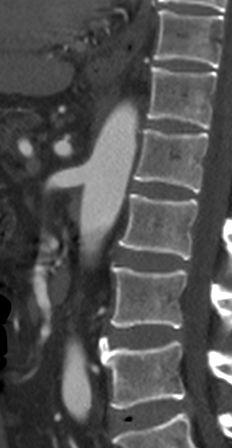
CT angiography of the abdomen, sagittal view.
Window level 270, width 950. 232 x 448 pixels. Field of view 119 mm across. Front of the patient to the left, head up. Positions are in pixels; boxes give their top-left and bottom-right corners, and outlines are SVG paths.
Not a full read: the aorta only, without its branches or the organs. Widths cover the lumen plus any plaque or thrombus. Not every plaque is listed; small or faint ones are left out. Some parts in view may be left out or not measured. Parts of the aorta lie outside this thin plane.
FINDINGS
Abdominal aorta outline M121 107L131 109L135 121V127L132 129L135 144L122 190L121 202L113 216L114 223L104 237H81L80 226L82 224L80 221L84 205L82 200L86 189V184L81 181L82 168L92 158L110 116Z: no aneurysm, dissection or stenosis, up to about 22 mm wide on this picture.
Abdominal aorta outline M71 343H77L83 351L85 373L91 388L92 405L90 408H67L63 401L62 381L65 358L67 348Z: no aneurysm, dissection or stenosis, greatest width here about 15 mm.
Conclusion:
No aneurysm, dissection or stenosis here.